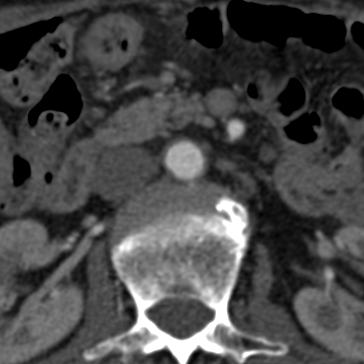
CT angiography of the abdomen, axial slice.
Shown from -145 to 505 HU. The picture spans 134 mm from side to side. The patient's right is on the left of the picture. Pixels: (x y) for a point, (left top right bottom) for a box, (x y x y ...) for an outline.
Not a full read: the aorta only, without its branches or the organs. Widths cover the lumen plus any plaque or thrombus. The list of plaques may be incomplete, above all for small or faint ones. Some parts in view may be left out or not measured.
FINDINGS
Abdominal aorta outline (180 141 191 143 201 153 201 169 192 178 175 177 165 167 167 149): no aneurysm, dissection or stenosis, 14 x 14 mm.
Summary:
No aneurysm, dissection or stenosis here.